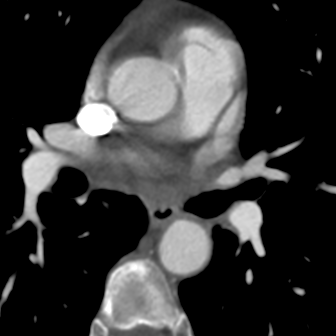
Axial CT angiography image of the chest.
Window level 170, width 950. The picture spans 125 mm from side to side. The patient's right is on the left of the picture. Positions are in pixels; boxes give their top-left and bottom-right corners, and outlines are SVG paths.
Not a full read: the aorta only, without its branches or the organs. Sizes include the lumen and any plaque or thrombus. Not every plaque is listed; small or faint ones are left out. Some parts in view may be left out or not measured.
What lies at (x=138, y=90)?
Patent lumen of the ascending aorta.
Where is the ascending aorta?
x1=104 y1=57 x2=174 y2=125.
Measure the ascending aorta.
About 27 mm across.
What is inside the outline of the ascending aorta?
Patent lumen: about 380 HU.
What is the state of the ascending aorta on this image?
Single lumen, without aneurysm or stenosis.
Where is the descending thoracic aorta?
x1=160 y1=221 x2=208 y2=274.
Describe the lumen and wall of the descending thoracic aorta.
Patent lumen: near 390 HU.
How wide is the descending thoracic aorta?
Diameter about 20 mm.
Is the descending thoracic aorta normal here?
Single lumen, without aneurysm or stenosis.